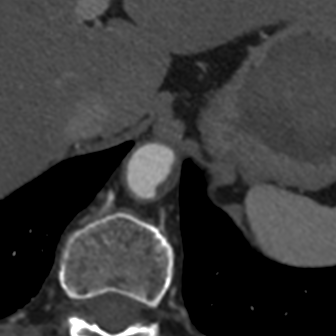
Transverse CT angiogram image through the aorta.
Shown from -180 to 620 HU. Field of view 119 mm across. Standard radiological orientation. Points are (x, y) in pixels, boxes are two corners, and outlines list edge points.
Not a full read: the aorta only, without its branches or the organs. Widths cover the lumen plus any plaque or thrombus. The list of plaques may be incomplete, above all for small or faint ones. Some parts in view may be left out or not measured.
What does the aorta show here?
Aorta (122, 142)-(180, 199): single lumen, without aneurysm or stenosis, measuring 21 by 20 mm. Patent lumen: outline (149, 142) (168, 146) (174, 154) (174, 161) (167, 176) (155, 188) (155, 195) (138, 198) (128, 188) (126, 165) (134, 151), about 320 HU. Non-calcified plaque or thrombus: (168, 184), along the left posterior wall, near 10 HU.